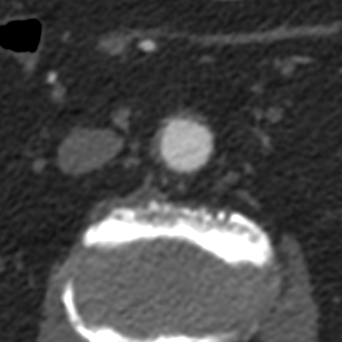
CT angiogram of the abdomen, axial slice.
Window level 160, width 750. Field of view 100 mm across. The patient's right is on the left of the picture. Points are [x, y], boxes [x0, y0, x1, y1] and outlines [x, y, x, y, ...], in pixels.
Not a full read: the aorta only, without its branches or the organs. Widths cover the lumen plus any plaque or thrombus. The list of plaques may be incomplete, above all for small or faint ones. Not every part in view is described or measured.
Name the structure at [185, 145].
Patent lumen of the abdominal aorta.
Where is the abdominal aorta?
[157, 117, 209, 168].
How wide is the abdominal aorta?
Measuring 16 by 15 mm.
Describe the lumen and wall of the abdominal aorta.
Patent lumen: outline [171, 121, 194, 123, 209, 135, 209, 152, 197, 166, 173, 166, 162, 154, 162, 140].
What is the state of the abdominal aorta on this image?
No aneurysm, dissection or stenosis.